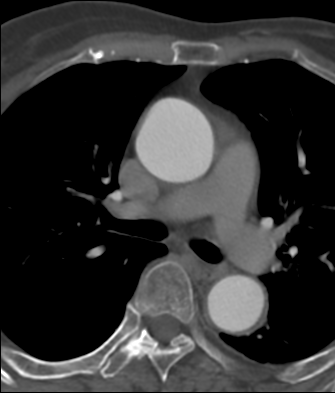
Transverse CT angiography image through the chest.
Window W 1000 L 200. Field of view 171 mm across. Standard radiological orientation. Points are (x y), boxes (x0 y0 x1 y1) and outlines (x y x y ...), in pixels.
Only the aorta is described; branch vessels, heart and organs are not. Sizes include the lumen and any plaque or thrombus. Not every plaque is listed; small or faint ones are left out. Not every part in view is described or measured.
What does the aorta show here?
Ascending aorta: outline (167 98 176 98 192 105 205 117 210 126 213 138 210 163 199 176 191 180 169 181 154 175 143 164 136 151 136 139 145 118 157 102)
- finding: mildly dilated
- size: 43 x 39 mm
Descending aorta: outline (228 276 245 276 253 280 262 293 262 306 257 319 251 325 239 330 224 329 217 325 212 320 208 308 208 295 212 288)
- finding: not aneurysmal, dissected or narrowed
- size: measuring 29 by 28 mm